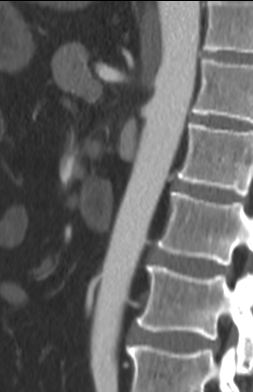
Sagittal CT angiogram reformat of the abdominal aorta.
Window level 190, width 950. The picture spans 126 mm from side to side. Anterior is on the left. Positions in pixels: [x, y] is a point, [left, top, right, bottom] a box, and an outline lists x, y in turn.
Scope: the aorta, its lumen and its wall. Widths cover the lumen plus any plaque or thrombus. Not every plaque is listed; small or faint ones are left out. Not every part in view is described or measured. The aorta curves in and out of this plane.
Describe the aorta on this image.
Aorta from the diaphragm to the abdominal part outline [158, 1, 199, 1, 195, 75, 183, 128, 152, 210, 130, 276, 126, 301, 119, 314, 113, 350, 116, 374, 94, 374, 91, 348, 103, 265, 133, 173, 147, 108, 154, 96, 155, 79, 162, 62]: not aneurysmal, dissected or narrowed, greatest width here about 20 mm.